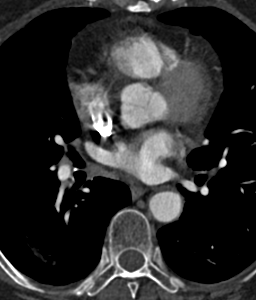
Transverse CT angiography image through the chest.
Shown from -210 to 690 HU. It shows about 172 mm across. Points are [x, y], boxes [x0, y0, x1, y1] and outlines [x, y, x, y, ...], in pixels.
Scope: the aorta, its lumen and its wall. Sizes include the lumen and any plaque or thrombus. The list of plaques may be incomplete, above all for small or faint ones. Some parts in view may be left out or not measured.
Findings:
Proximal ascending aorta [121, 86, 167, 127]: no aneurysm, dissection or stenosis, short axis about 26 mm (oblique cut). Patent lumen: near 360 HU.
Descending thoracic aorta [148, 187, 183, 222]: single lumen, without aneurysm or stenosis, about 24 mm across. Patent lumen: outline [167, 191, 179, 195, 181, 209, 171, 220, 161, 221, 154, 217, 149, 203, 154, 195]. Non-calcified plaque or thrombus: outline [162, 187, 173, 188, 177, 191, 167, 190, 155, 194, 152, 193, 156, 189], along the anterior wall.
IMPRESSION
No aneurysm, dissection or stenosis here. Atherosclerosis, with non-calcified plaque or thrombus.